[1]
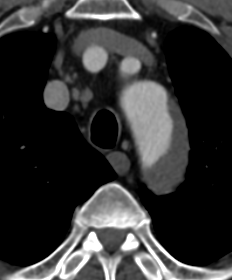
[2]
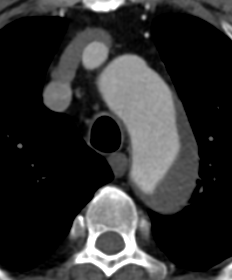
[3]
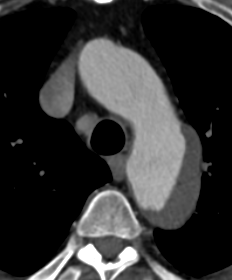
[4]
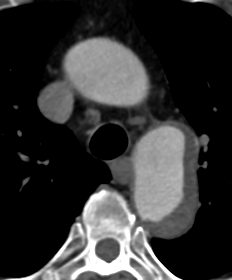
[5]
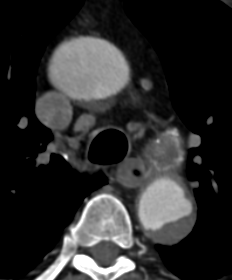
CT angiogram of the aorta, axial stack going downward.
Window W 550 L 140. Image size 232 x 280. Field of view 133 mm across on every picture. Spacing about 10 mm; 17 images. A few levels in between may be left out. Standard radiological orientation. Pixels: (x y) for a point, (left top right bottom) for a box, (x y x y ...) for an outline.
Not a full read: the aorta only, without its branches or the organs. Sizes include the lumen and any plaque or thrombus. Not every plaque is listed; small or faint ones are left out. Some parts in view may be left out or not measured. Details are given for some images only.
Image 3. Aortic arch outline (95 40 109 41 117 47 128 49 147 62 161 81 177 121 197 138 197 203 181 225 157 225 131 196 127 163 134 148 134 126 90 93 78 68 84 47): wall partly thickened by non-enhancing material, cut lengthwise, about 41 mm wide. Patent lumen: (122 82). Wall thickening: (180 203).
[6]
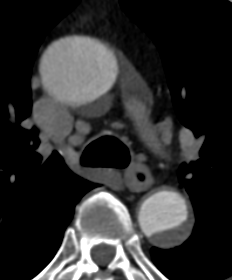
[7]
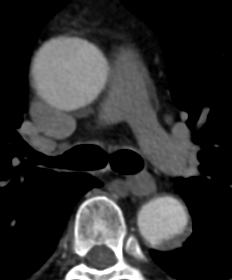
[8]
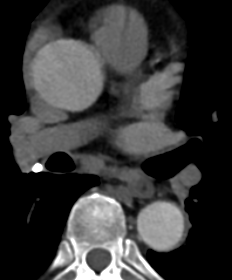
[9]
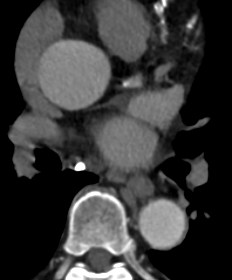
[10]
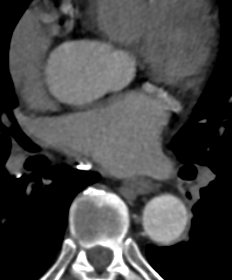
Image 6. Ascending aorta (40 36 117 104): mildly dilated, diameter about 42 mm. Descending aorta (138 185 195 246): non-enhancing wall thickening beside the lumen, about 34 mm across. Patent lumen: (162 211), 55% of the cross-section. Wall thickening: (159 188), on the anterior side; (173 236), on the left posterior side.
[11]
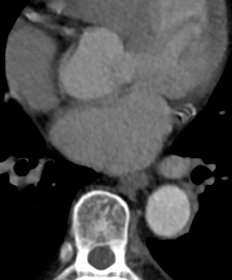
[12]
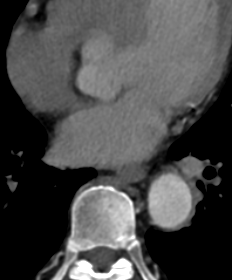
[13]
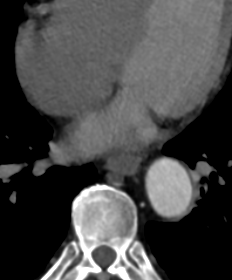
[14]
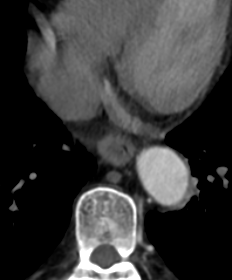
Image 14. Descending aorta (138 148 186 204): single lumen, without aneurysm or stenosis, about 26 mm wide, cut at a slant.
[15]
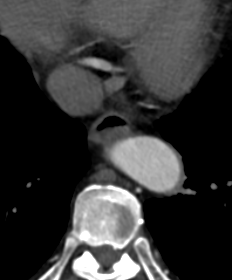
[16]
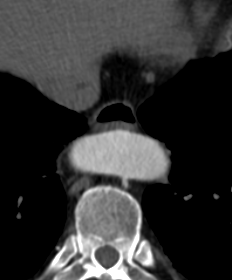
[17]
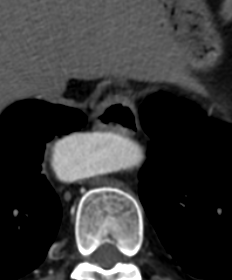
Image 17. Descending aorta (53 132 140 181): no aneurysm, dissection or stenosis, cut lengthwise, about 25 mm wide.
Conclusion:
Non-enhancing wall thickening of the aortic arch and descending aorta, seen from images 1 to 7. Mild dilatation of the ascending aorta, seen from images 6 to 9.